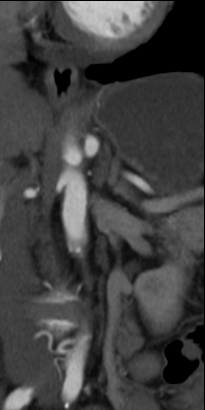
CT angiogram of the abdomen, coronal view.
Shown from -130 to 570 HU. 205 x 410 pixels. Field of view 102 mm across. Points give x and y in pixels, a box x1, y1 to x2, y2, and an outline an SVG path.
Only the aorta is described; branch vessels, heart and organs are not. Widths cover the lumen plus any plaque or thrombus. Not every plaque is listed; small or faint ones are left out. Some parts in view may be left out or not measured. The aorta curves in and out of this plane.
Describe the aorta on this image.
Abdominal aorta: x1=57 y1=137 x2=86 y2=251
- finding: no aneurysm, dissection or stenosis
- size: only partly in this plane
Abdominal aorta: x1=65 y1=335 x2=87 y2=379
- finding: not aneurysmal, dissected or narrowed
- size: only partly in this plane